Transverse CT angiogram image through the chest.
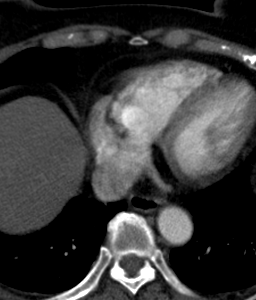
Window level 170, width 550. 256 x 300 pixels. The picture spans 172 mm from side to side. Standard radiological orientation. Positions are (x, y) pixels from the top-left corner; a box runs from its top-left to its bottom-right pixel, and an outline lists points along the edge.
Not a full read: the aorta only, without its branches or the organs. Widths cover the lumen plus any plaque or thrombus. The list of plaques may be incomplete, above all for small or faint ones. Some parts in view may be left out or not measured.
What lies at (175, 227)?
Contrast-filled lumen of the descending thoracic aorta.
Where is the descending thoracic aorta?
Outline (166, 208) (176, 208) (180, 210) (186, 215) (190, 222) (190, 235) (183, 242) (171, 242) (162, 234) (159, 228) (159, 217).
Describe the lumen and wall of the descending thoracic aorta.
Contrast-filled lumen: about 250 HU.
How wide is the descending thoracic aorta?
Short axis about 21 mm (oblique cut).
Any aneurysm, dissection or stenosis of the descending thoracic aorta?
No aneurysm, dissection or stenosis.